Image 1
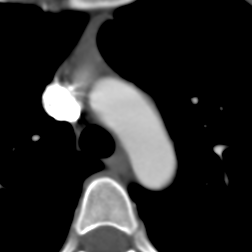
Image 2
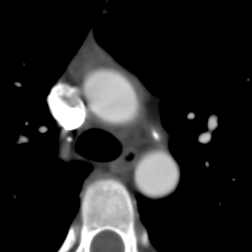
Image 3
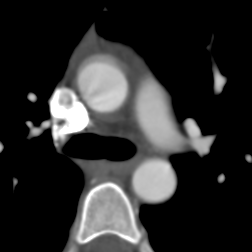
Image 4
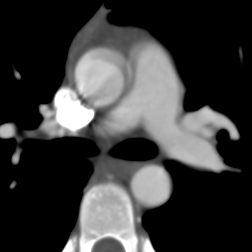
Consecutive axial CT angiogram images running from head to feet.
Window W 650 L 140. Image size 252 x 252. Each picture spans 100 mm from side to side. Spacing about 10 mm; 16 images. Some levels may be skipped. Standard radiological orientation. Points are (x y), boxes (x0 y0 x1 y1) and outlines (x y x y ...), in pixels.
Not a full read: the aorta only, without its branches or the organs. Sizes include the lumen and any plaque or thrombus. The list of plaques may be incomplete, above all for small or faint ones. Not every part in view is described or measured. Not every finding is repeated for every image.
Image 3. Ascending aorta outline (94 62 111 65 123 75 125 96 111 110 92 108 80 89 80 73): not aneurysmal, dissected or narrowed, measuring 20 by 18 mm. Descending thoracic aorta outline (147 161 166 161 171 166 174 186 167 196 146 199 134 188 134 174): no aneurysm, dissection or stenosis, about 16 mm across.
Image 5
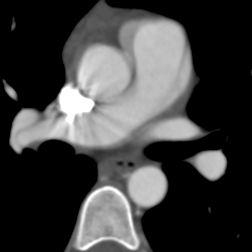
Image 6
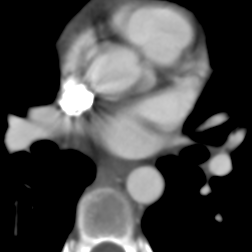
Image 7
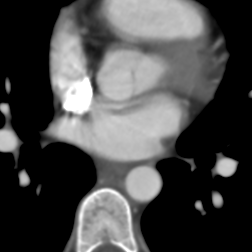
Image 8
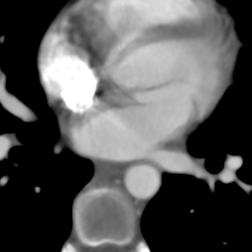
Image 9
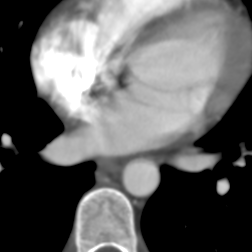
Image 5. Ascending aorta outline (94 47 115 50 127 64 127 84 111 98 91 96 77 84 82 59 87 50): no aneurysm, dissection or stenosis, 21 x 20 mm. Descending thoracic aorta outline (140 168 157 168 164 177 164 192 155 203 140 204 129 192 131 175): not aneurysmal, dissected or narrowed, measuring 15 by 14 mm.
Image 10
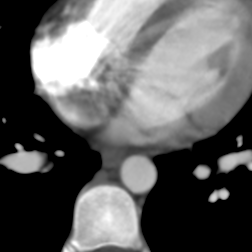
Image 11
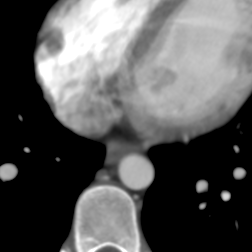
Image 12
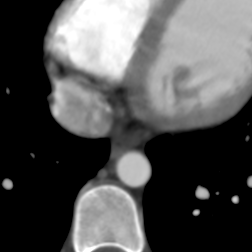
Image 10. Descending thoracic aorta outline (131 158 142 158 154 170 152 184 142 191 133 191 124 180 123 167): single lumen, without aneurysm or stenosis, 14 x 12 mm.
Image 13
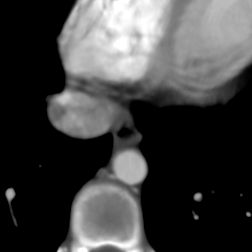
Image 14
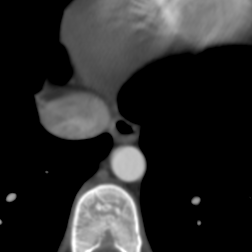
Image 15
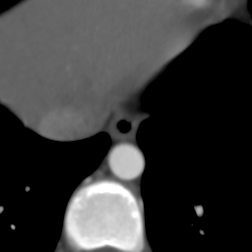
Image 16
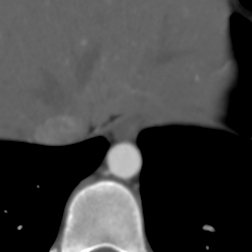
Image 14. Aorta outline (123 148 133 148 142 157 142 172 133 179 123 179 112 166 114 155): not aneurysmal, dissected or narrowed, 13 x 12 mm.
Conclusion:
No aneurysm, dissection or stenosis on these images.